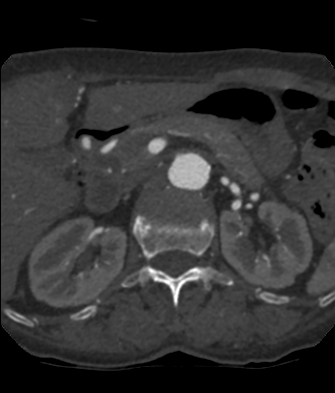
CT angiogram of the abdomen, axial slice.
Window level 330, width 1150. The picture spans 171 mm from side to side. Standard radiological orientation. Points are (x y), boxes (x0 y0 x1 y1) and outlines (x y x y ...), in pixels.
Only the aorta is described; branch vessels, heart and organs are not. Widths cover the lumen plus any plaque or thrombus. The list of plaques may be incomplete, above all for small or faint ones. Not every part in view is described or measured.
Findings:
Abdominal aorta (169 153 211 189): no aneurysm, dissection or stenosis, measuring 21 by 18 mm.
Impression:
No aneurysm, dissection or stenosis here.